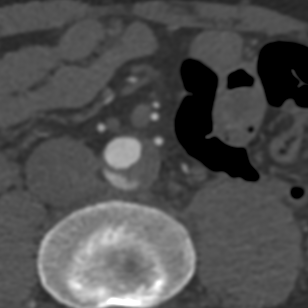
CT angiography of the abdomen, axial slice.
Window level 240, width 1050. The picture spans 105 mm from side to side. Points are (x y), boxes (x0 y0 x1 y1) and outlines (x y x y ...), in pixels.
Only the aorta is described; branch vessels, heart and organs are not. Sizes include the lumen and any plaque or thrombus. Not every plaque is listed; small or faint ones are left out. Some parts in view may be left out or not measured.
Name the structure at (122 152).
True lumen of the abdominal aorta.
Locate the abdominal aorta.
(103 135 159 191).
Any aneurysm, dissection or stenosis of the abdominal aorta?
Dissected segment.
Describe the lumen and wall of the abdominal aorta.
True lumen: (122 152), along the right anterior wall, about 410 HU. Non-calcified plaque or thrombus: (138 175), along the left posterior wall, about 80 HU.
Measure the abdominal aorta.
About 20 mm across.